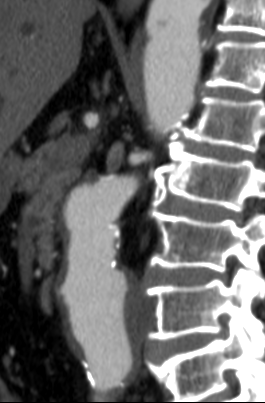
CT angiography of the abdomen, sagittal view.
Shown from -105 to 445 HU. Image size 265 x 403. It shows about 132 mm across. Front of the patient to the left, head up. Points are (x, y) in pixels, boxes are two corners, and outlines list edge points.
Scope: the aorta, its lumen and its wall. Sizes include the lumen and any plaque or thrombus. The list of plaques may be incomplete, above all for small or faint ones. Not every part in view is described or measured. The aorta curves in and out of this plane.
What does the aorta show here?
Aorta from the descending thoracic part to the diaphragm: (139, 0)-(216, 130)
- finding: single lumen, without aneurysm or stenosis
- size: up to about 30 mm wide on this picture
- non-calcified plaque or thrombus: (204, 18), about 40 HU
- wall calcification: (178, 123); (184, 116)
Abdominal aorta: (57, 177)-(152, 386)
- finding: aneurysmal dilatation
- size: up to about 40 mm wide on this picture
- contrast-filled lumen: (95, 297)
- non-calcified plaque or thrombus: outline (62, 207) (66, 208) (66, 224) (70, 231) (69, 247) (66, 246) (67, 237) (58, 222) (59, 209); outline (62, 300) (69, 305) (69, 318) (74, 335) (85, 352) (82, 358) (72, 351) (71, 339) (65, 334) (67, 321) (60, 305); outline (124, 271) (135, 278) (141, 287) (141, 296) (149, 301) (151, 311) (147, 315) (146, 330) (141, 333) (140, 345) (137, 349) (139, 353) (137, 362) (140, 367) (134, 380) (125, 378) (132, 361) (123, 327) (122, 308) (126, 290)
- wall calcification: (86, 365); (89, 376); (113, 262)